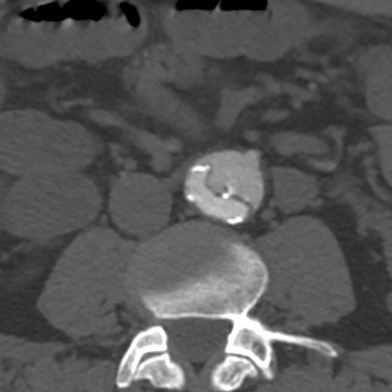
Axial CT angiogram image of the abdomen.
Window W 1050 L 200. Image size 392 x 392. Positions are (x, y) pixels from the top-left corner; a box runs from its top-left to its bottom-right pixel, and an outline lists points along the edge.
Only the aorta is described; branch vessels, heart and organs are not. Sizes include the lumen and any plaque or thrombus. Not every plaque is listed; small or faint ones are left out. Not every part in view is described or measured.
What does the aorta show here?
Abdominal aorta (181, 151)-(262, 223): dissection, with two lumens. True lumen: outline (198, 170) (204, 171) (221, 188) (216, 197) (231, 196) (247, 213) (226, 216) (223, 212) (221, 218) (214, 218) (202, 212) (194, 202) (196, 197) (184, 187) (190, 173), on the right posterior side, about 390 HU. False lumen: outline (223, 151) (244, 153) (257, 164) (262, 180) (262, 198) (257, 206) (251, 204) (254, 196) (247, 187) (235, 179) (230, 185) (220, 186) (210, 176) (210, 167) (198, 164) (206, 155), along the left anterior wall, about 280 HU. Wall calcification: (190, 197), along the right wall; (195, 168), along the right anterior wall; (238, 219), on the posterior side.